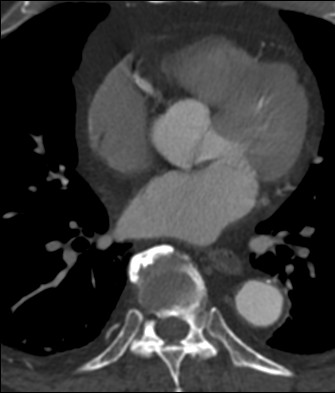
Axial CT angiogram image of the chest.
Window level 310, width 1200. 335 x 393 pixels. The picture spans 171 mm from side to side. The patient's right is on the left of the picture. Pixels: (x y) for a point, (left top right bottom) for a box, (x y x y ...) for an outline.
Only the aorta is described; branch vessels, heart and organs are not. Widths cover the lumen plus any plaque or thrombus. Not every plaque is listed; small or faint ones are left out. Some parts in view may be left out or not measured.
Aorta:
Descending aorta outline (250 282 270 286 281 296 278 315 270 323 253 323 237 307 238 294): no aneurysm, dissection or stenosis, 24 x 21 mm.
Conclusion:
No aneurysm, dissection or stenosis here.